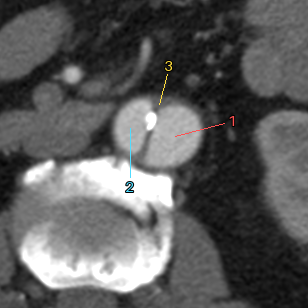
Transverse CT angiogram image through the abdomen.
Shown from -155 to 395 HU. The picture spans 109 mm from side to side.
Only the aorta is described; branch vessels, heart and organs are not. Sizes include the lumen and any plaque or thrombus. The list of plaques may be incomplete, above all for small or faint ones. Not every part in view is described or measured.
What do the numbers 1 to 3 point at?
1. False lumen of the abdominal aorta.
2. True lumen of the abdominal aorta.
3. Non-calcified wall material in the abdominal aorta.
Dissection of the abdominal aorta. Aortic wall calcification.